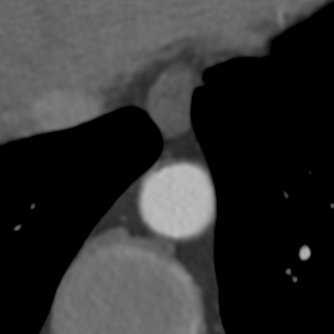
Axial CT angiogram image of the chest.
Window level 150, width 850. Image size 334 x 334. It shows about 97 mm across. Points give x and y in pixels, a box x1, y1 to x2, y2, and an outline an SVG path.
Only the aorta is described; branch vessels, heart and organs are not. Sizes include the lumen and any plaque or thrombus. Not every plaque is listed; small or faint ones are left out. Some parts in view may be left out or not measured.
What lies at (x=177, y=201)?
Lumen of the descending aorta.
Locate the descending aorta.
x1=141 y1=165 x2=211 y2=236.
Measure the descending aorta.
21 x 21 mm.
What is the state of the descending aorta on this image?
No aneurysm, dissection or stenosis.
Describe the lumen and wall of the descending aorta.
Lumen: near 330 HU.